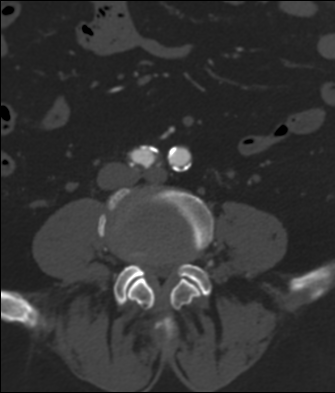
Axial CT angiography image of the lower abdomen.
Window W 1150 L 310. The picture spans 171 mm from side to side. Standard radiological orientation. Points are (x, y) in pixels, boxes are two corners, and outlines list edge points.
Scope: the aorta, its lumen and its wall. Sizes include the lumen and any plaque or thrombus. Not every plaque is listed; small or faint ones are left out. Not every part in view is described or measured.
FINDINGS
Left iliac artery (179, 159): no dissection or stenosis seen.
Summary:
No dissection or stenosis here. Atherosclerosis, with aortic wall calcification.